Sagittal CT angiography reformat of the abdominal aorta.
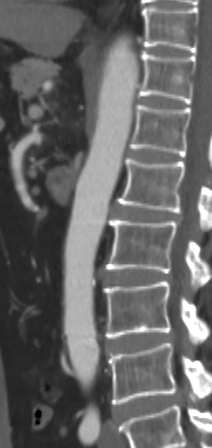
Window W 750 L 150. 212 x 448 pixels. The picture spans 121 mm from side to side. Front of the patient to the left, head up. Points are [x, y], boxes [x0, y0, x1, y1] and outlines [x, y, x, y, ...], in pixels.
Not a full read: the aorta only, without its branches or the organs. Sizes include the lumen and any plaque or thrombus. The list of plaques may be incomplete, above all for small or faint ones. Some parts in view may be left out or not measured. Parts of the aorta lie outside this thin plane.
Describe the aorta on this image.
Aorta from the diaphragm to the abdominal part outline [119, 43, 125, 43, 133, 57, 136, 76, 130, 99, 128, 130, 92, 258, 91, 277, 94, 285, 91, 289, 90, 314, 97, 341, 97, 359, 90, 378, 83, 381, 71, 358, 65, 331, 66, 248, 78, 182, 89, 159, 98, 126, 106, 68, 110, 55]: single lumen, without aneurysm or stenosis, only partly in this plane.